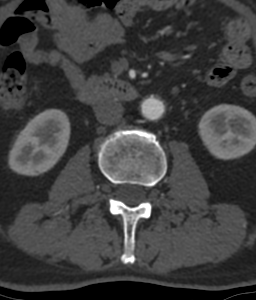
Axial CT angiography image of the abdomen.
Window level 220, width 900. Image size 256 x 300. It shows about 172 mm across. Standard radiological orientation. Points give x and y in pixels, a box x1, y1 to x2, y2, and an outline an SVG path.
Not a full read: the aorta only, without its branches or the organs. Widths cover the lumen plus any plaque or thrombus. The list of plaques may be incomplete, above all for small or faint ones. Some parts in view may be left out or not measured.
FINDINGS
Abdominal aorta x1=142 y1=95 x2=162 y2=118: no aneurysm, dissection or stenosis, 16 x 13 mm. Patent lumen: near 370 HU.
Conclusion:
No aneurysm, dissection or stenosis here.